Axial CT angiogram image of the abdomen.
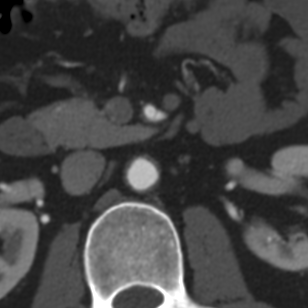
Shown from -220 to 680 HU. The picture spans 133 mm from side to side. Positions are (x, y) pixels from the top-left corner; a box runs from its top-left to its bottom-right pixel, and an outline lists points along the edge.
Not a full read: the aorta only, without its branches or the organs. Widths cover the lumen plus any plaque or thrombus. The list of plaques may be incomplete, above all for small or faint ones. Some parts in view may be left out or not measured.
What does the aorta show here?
Abdominal aorta: outline (138, 157) (144, 157) (157, 170) (157, 179) (146, 189) (135, 189) (127, 180) (127, 170)
- finding: not aneurysmal, dissected or narrowed
- size: diameter about 14 mm